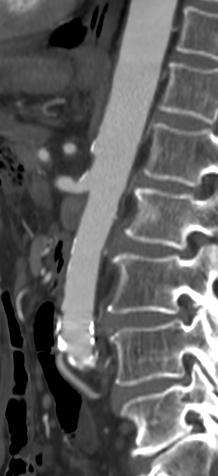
CT angiogram of the abdomen, sagittal view.
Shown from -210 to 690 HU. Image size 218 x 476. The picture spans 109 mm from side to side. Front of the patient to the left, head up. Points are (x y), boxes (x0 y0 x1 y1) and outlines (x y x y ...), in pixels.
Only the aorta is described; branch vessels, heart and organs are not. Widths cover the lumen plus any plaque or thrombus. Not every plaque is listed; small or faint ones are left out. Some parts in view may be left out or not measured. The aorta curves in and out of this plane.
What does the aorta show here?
Aorta from the descending thoracic part to the abdominal part: outline (133 0 176 2 153 95 115 204 116 217 98 254 91 309 96 362 91 369 79 369 68 363 61 347 57 332 60 306 65 298 69 250 90 197 80 174 95 161 91 142 100 133 111 99)
- finding: no aneurysm, dissection or stenosis
- size: up to about 21 mm wide on this picture
- wall calcification: (61 345); (72 251); (72 361); (90 358); (91 330)